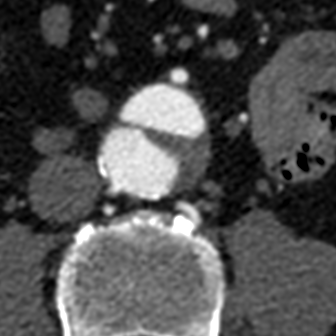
CT angiogram of the abdomen, axial slice.
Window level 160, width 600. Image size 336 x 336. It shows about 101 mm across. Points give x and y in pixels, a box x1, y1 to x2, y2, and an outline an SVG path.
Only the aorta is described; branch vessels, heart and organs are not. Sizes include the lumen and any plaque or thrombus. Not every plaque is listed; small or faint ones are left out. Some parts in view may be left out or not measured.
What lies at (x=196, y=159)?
Non-calcified wall material in the abdominal aorta.
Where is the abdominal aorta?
x1=98 y1=84 x2=210 y2=196.
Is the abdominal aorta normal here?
Dissected, with a true and a false lumen.
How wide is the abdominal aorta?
About 32 mm wide, cut at a slant.
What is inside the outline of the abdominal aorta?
True lumen: outline M152 84H168L187 92L199 104L206 128L192 140L154 129L142 133L130 129L118 113L135 92Z, on the anterior side. False lumen: (x=135, y=166), on the right posterior side, about 380 HU. Non-calcified wall material: (x=196, y=159), along the left posterior wall.